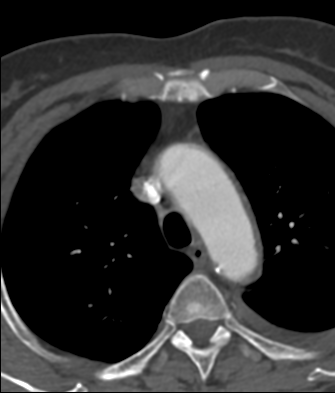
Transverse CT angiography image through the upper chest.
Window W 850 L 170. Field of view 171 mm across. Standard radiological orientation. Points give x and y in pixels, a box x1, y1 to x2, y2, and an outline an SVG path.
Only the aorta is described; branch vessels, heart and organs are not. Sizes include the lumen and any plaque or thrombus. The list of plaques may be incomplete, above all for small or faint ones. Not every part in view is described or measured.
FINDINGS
Aortic arch outline M177 144H193L207 152L220 165L240 199L241 206L251 225L253 246L256 252V265L240 279L229 278L215 270V262L198 229L178 208L173 194L157 180V161L168 148Z: no aneurysm, dissection or stenosis, cut lengthwise, about 29 mm wide. Patent lumen: near 360 HU. Calcified plaque: (x=217, y=269).
Impression:
No aneurysm, dissection or stenosis here. Atherosclerosis, with calcified plaque.